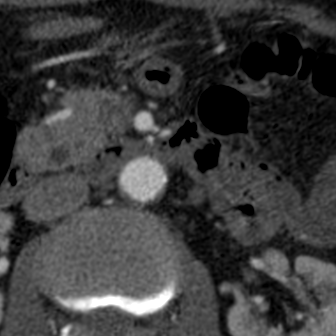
Axial CT angiogram image of the abdomen.
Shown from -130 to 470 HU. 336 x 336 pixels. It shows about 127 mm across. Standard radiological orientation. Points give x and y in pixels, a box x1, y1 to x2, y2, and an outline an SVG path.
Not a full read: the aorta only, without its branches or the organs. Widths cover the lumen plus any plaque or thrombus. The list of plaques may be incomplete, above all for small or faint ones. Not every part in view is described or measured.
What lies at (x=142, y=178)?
Contrast-filled lumen of the abdominal aorta.
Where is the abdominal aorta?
Outline M139 155L158 159L171 177L167 197L158 206L149 209L130 206L117 188L120 169L129 159Z.
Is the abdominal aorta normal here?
Single lumen, without aneurysm or stenosis.
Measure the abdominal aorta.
About 21 mm across.
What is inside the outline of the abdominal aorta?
Contrast-filled lumen: outline M145 156L155 159L162 166L163 185L152 199L142 202L124 191L119 180L129 161Z, about 270 HU. Non-calcified wall material: outline M165 184L170 186L167 197L158 206L149 209L130 206L119 193L126 192L134 200L144 203L152 200Z, along the posterior wall.